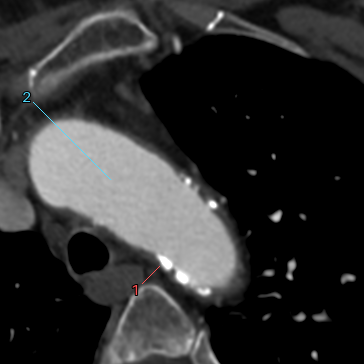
Axial CT angiogram image of the upper chest.
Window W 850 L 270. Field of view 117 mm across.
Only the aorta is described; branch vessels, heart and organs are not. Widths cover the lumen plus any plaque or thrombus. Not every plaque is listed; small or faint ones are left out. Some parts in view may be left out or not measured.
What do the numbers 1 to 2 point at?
1. Calcified plaque in the aortic arch.
2. Lumen of the aortic arch.
No aneurysm, dissection or stenosis here. Atherosclerosis, with calcified plaque.